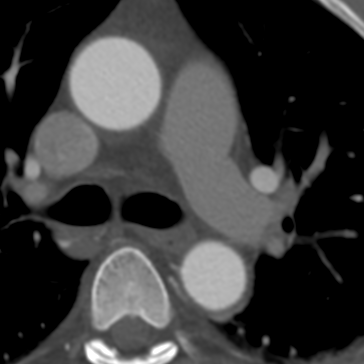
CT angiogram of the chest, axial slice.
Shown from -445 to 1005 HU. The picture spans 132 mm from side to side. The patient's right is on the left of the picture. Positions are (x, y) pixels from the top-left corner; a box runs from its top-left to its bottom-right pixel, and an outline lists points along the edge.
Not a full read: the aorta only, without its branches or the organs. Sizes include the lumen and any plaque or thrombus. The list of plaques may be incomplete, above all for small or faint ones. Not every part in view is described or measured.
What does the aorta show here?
[{"segment": "ascending aorta", "location": "(69, 36)-(161, 129)", "finding": "not aneurysmal, dissected or narrowed", "size": "diameter about 34 mm", "patent lumen": "about 580 HU"},
{"segment": "descending thoracic aorta", "location": "(180, 241)-(246, 310)", "finding": "normal", "size": "measuring 26 by 23 mm"}]